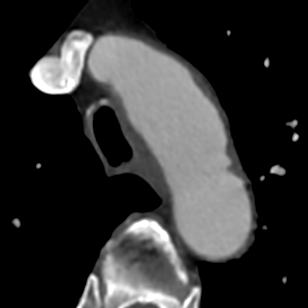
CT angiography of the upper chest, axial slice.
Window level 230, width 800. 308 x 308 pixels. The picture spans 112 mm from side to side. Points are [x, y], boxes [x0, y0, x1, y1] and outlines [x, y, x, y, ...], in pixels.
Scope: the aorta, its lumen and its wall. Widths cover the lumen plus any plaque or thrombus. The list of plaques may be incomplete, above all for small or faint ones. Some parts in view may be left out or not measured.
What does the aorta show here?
Aortic arch: outline [102, 37, 136, 40, 178, 62, 215, 108, 224, 136, 234, 148, 235, 162, 241, 171, 250, 211, 250, 226, 245, 239, 230, 254, 202, 254, 179, 231, 174, 191, 163, 165, 130, 120, 121, 94, 110, 89, 89, 68, 89, 54, 95, 42]
- finding: no aneurysm, dissection or stenosis
- size: cut lengthwise, about 27 mm wide
- lumen: about 330 HU
- non-calcified wall material: outline [227, 143, 234, 148, 235, 162, 241, 171, 239, 177, 227, 170, 231, 162, 225, 154]